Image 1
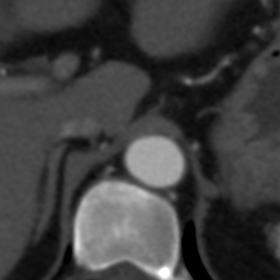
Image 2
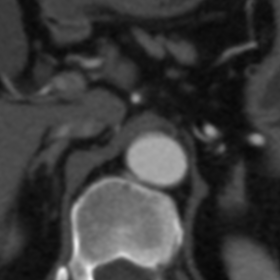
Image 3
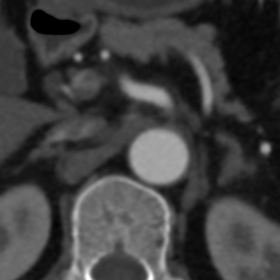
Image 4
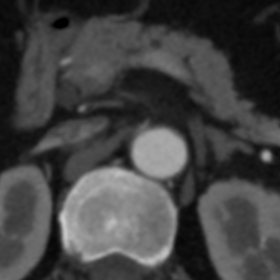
Consecutive axial CT angiography images running from head to feet.
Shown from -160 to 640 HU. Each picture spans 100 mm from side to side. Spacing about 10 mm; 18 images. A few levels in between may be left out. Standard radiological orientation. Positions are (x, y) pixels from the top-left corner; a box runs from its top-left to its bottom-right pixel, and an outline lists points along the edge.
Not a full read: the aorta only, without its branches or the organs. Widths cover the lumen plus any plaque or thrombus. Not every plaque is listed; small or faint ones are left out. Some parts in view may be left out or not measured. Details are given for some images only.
Image 1. Aorta (126, 137)-(183, 185): no aneurysm, dissection or stenosis, measuring 21 by 18 mm.
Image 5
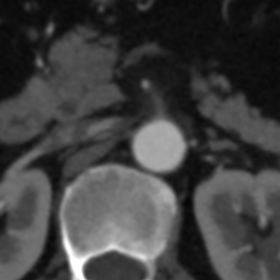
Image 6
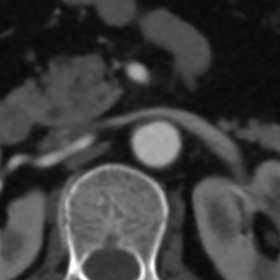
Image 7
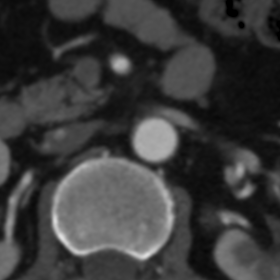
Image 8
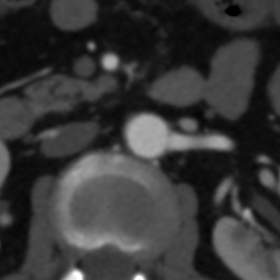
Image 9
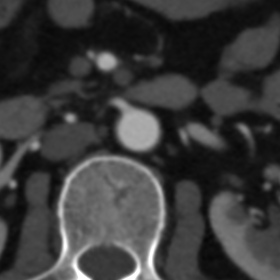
Image 8. Abdominal aorta (128, 115)-(172, 157): no aneurysm, dissection or stenosis, about 15 mm across.
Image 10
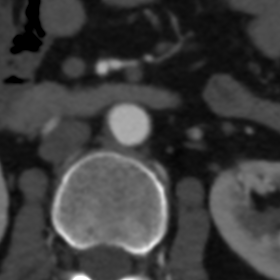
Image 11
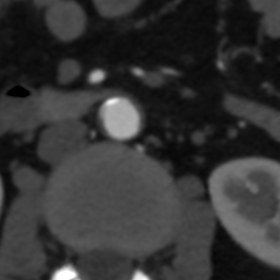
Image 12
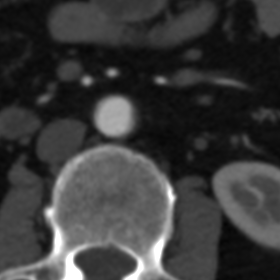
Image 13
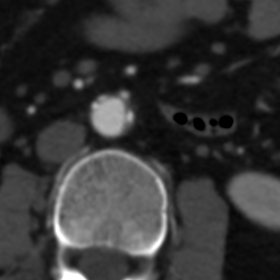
Image 13. Abdominal aorta (92, 98)-(129, 134): not aneurysmal, dissected or narrowed, about 13 mm across.
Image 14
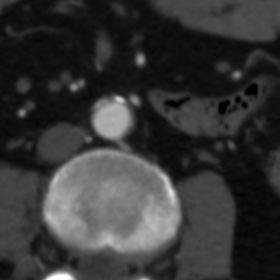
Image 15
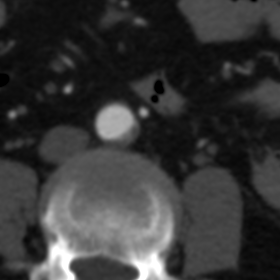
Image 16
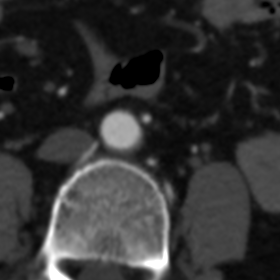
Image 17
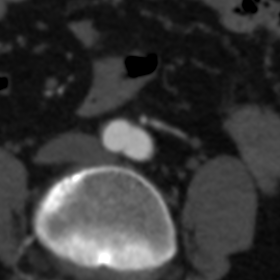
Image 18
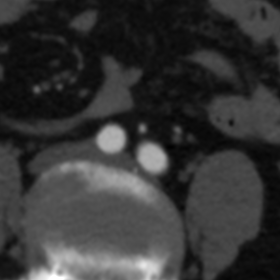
Image 16. Abdominal aorta (102, 113)-(138, 147): single lumen, without aneurysm or stenosis, measuring 14 by 12 mm.
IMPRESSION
No aneurysm, dissection or stenosis on these images. Atherosclerosis, with calcified plaque and non-calcified plaque or thrombus.